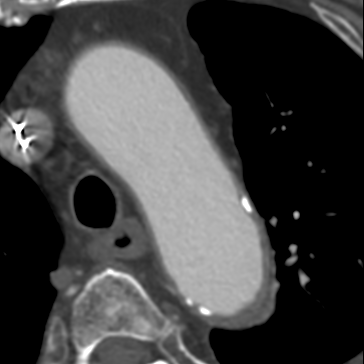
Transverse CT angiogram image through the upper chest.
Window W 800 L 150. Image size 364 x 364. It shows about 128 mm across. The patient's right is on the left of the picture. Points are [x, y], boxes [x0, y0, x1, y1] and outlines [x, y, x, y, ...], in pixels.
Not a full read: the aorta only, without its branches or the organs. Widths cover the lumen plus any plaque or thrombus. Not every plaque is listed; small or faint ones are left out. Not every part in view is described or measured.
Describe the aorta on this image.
[{"segment": "aortic arch", "location": "outline [100, 48, 135, 52, 165, 73, 186, 101, 232, 186, 249, 202, 258, 248, 264, 255, 264, 284, 255, 303, 241, 315, 203, 315, 185, 301, 178, 282, 164, 263, 161, 246, 140, 197, 77, 127, 67, 103, 69, 79, 77, 63]", "finding": "mildly dilated", "size": "seen along its length, about 35 mm in width", "lumen": "near 310 HU", "non-calcified plaque or thrombus": "[244, 308]", "calcified plaque": "[189, 301]; [204, 311]; [245, 203]"}]